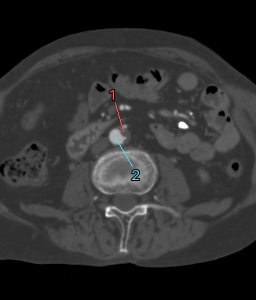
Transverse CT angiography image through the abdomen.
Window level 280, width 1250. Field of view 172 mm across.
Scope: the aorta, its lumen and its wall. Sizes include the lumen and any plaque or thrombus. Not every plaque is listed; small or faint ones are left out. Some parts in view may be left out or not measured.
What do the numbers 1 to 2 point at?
1. Non-calcified plaque or thrombus in the abdominal aorta.
2. Lumen of the abdominal aorta.
Wall thickening (plaque or thrombus) of the abdominal aorta.